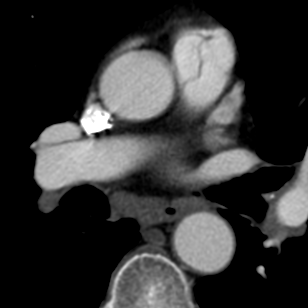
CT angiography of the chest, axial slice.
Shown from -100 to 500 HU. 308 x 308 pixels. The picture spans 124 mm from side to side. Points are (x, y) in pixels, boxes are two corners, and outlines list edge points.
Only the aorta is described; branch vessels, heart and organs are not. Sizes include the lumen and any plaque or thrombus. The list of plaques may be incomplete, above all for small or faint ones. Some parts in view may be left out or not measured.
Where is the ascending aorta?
(99, 51)-(171, 118).
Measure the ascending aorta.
30 x 28 mm.
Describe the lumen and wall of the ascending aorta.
Patent lumen: about 310 HU.
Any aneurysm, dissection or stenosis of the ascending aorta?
No aneurysm, dissection or stenosis.
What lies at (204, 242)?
Patent lumen of the descending aorta.
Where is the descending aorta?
(169, 207)-(236, 274).
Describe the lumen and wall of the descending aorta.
Patent lumen: outline (201, 212) (215, 216) (231, 234) (230, 255) (223, 266) (213, 271) (201, 271) (187, 264) (177, 254) (174, 241) (177, 228) (189, 217). Non-calcified plaque or thrombus: (185, 217), on the right anterior side, about 70 HU.
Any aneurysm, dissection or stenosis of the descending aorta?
No aneurysm, dissection or stenosis.
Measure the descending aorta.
Measuring 27 by 27 mm.